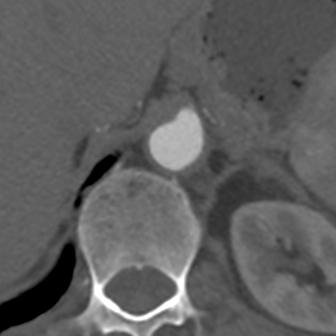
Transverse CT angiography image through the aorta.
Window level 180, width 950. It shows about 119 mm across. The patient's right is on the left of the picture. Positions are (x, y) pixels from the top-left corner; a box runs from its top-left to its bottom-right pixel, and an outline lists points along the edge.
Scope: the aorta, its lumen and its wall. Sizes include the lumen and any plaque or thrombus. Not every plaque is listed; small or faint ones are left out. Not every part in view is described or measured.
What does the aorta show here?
Aorta: (151, 114)-(201, 168)
- finding: no aneurysm, dissection or stenosis
- size: measuring 21 by 17 mm
- contrast-filled lumen: about 370 HU